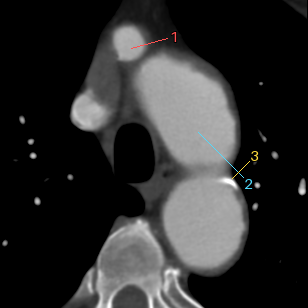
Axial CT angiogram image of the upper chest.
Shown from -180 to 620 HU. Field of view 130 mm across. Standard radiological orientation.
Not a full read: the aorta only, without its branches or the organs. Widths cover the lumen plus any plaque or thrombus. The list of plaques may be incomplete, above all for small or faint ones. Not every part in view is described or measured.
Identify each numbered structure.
1. Branch artery.
2. Lumen of the aortic arch.
3. Calcified plaque in the aortic arch.
In the parts described, no aneurysm, dissection or stenosis here. Calcified plaque.